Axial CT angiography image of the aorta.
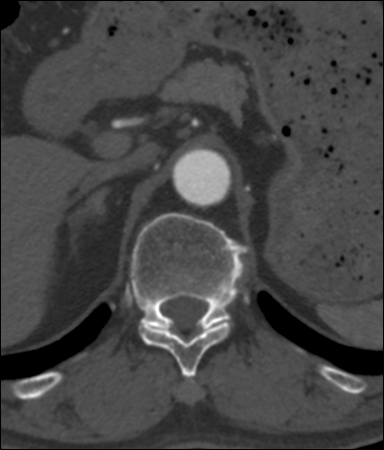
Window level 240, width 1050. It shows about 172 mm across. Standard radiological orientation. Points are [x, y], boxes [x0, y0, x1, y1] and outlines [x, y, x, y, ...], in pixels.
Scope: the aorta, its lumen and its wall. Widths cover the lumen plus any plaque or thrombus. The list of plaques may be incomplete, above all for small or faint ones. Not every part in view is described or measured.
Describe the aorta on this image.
Aorta [174, 150, 228, 204]: unremarkable, about 25 mm across.